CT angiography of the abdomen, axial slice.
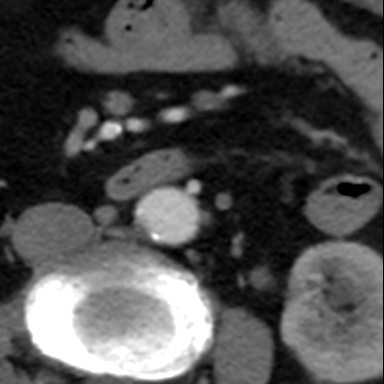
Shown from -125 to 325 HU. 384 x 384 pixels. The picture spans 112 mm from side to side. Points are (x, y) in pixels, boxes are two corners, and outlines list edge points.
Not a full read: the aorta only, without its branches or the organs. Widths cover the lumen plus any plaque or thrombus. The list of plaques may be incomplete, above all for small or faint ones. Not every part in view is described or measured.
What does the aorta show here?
Abdominal aorta: outline (157, 189) (173, 189) (192, 198) (197, 226) (182, 241) (152, 243) (138, 229) (138, 205)
- finding: single lumen, without aneurysm or stenosis
- size: about 17 mm across
- patent lumen: near 200 HU